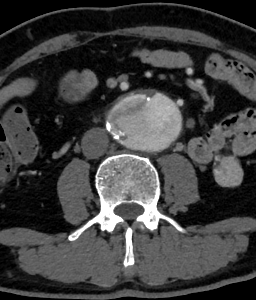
Axial CT angiography image of the abdomen.
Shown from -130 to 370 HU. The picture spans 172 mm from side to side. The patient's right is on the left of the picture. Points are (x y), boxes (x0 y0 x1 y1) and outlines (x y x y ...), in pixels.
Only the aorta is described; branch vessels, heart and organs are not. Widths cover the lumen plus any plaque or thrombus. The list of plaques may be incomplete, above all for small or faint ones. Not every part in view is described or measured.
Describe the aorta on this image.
Abdominal aorta (105 94 180 150): dissection, with two lumens, short axis about 38 mm (oblique cut). True lumen: (119 122), on the right side; (132 101), on the right anterior side. False lumen: (160 123), along the left wall, near 190 HU. Calcified plaque: (108 126), along the right wall; (121 133), on the right posterior side; (148 98), on the anterior side.